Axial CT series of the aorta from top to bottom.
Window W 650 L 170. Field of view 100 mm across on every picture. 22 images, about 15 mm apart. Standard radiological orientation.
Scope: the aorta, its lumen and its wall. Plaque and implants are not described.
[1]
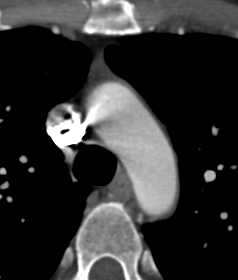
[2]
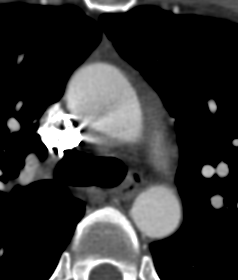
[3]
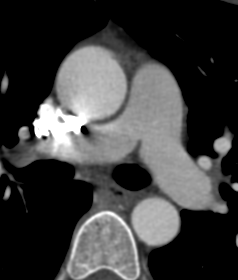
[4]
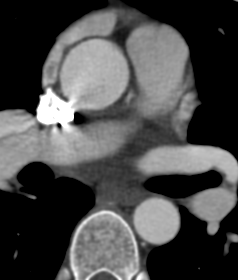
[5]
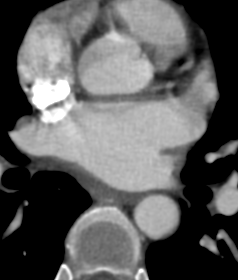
Images 1-5 pass through the ascending aorta, aortic arch and descending aorta.
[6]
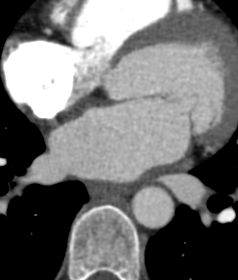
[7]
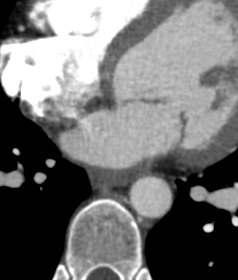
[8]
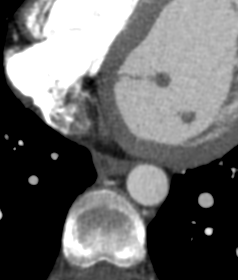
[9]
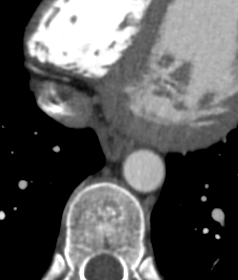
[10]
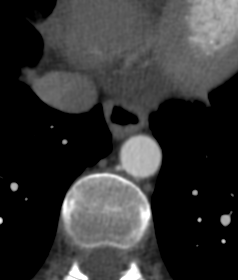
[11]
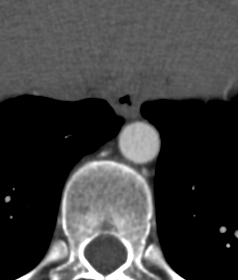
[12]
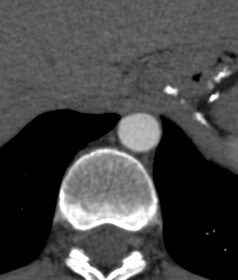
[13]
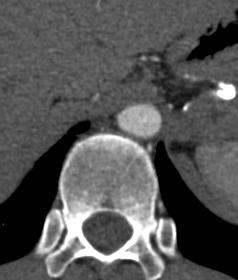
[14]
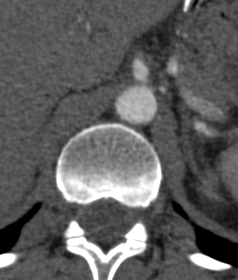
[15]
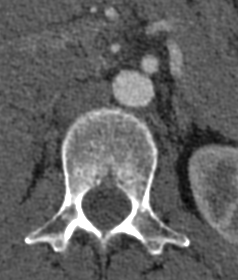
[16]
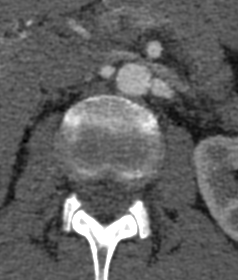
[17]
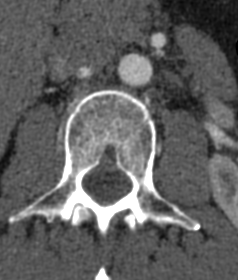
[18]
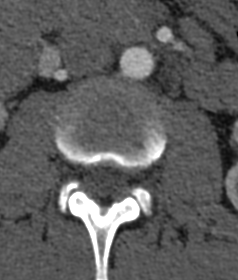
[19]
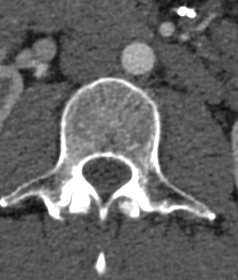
Images 17-19 pass through the abdominal aorta.
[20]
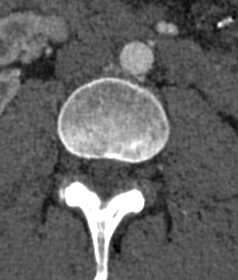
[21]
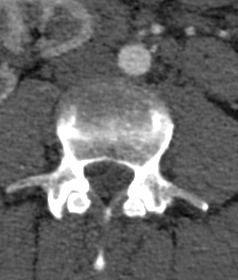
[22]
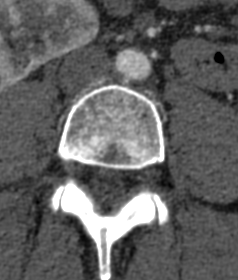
Images 20 to 22: abdominal aorta and aortic bifurcation.
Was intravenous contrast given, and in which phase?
This is an arterial-phase CT angiogram. Attenuation in the aorta is near 290 HU.
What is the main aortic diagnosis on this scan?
Normal aorta of an adult under 30.